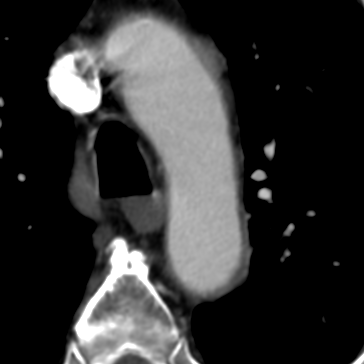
Axial CT angiography image of the upper chest.
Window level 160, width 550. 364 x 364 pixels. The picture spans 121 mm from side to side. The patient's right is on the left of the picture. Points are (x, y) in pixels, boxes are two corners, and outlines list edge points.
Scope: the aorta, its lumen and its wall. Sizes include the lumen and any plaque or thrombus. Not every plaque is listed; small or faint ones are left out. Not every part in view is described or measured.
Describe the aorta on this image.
Aortic arch: outline (143, 21) (159, 23) (178, 36) (210, 80) (224, 118) (234, 207) (240, 212) (240, 221) (236, 224) (238, 255) (228, 275) (213, 288) (194, 288) (177, 273) (171, 253) (171, 173) (165, 153) (132, 106) (132, 90) (138, 78) (140, 60) (138, 26)
- finding: single lumen, without aneurysm or stenosis
- size: cut lengthwise, about 26 mm wide